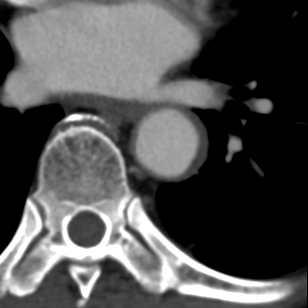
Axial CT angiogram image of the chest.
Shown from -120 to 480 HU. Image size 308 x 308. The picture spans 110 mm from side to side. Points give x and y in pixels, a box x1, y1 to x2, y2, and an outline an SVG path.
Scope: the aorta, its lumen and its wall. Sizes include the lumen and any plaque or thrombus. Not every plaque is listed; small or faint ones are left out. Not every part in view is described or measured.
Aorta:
Descending thoracic aorta outline M164 104L190 109L206 128V155L193 172L183 178H157L149 174L134 155L132 136L136 124L150 109Z: single lumen, without aneurysm or stenosis, 27 x 27 mm. Patent lumen: outline M161 109H175L181 113L193 125L197 135L193 158L187 168L175 176L153 172L136 155L141 121Z, near 260 HU. Non-calcified plaque or thrombus: (x=203, y=143), on the left side, near 40 HU.
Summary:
No aneurysm, dissection or stenosis here. Atherosclerosis, with non-calcified plaque or thrombus.